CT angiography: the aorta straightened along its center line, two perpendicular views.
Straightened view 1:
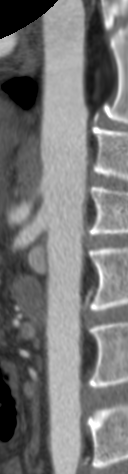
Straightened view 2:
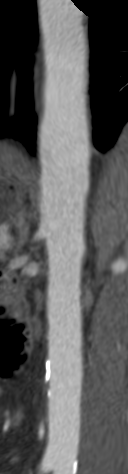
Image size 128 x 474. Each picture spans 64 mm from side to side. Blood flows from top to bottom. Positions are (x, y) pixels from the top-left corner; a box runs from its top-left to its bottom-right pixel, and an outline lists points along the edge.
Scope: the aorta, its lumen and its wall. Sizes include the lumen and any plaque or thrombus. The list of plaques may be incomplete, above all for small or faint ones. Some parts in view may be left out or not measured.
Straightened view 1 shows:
Aorta from the descending thoracic part to the abdominal part: outline (58, 0) (90, 0) (82, 21) (80, 76) (86, 112) (86, 219) (79, 239) (77, 287) (83, 303) (77, 314) (84, 337) (77, 367) (80, 447) (74, 473) (54, 473) (53, 467) (47, 331) (50, 233) (41, 212) (47, 81) (45, 19) (41, 16)
- finding: no aneurysm, dissection or stenosis
- size: up to about 22 mm wide on this picture
- non-calcified plaque or thrombus: (81, 339); (86, 5)
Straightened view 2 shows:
Aorta from the descending thoracic part to the abdominal part: outline (40, 0) (70, 0) (87, 18) (75, 473) (42, 466) (50, 431) (44, 381) (50, 249) (41, 210) (47, 63)
- finding: not aneurysmal, dissected or narrowed
- size: up to about 23 mm wide on this picture
- non-calcified plaque or thrombus: (83, 23)
- calcified plaque: (48, 372); (49, 393); (75, 465)
Summary:
No aneurysm, dissection or stenosis here. Atherosclerosis, with calcified and non-calcified wall material.